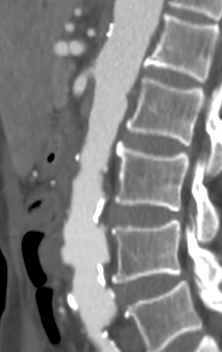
Sagittal CT angiogram reformat of the abdominal aorta.
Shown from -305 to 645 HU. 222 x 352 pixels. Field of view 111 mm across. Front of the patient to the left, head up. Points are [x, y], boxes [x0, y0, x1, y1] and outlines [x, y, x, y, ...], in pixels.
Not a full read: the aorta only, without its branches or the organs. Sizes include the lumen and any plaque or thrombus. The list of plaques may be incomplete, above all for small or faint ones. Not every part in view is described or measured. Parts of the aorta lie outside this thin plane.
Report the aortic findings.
Aorta from the descending thoracic part to the abdominal part outline [116, 0, 165, 2, 129, 91, 131, 110, 118, 124, 101, 173, 110, 176, 110, 197, 98, 197, 86, 215, 68, 200, 80, 170, 73, 157, 86, 141, 96, 85, 91, 66, 107, 40, 103, 29, 114, 19]: not aneurysmal, dissected or narrowed, up to about 21 mm wide on this picture. Non-calcified plaque or thrombus: [106, 187]; [129, 99]. Wall calcification: [77, 157]; [109, 34].
Abdominal aorta outline [105, 197, 99, 219, 106, 221, 109, 257, 102, 267, 105, 287, 114, 294, 110, 319, 114, 325, 85, 330, 68, 305, 67, 281, 48, 270, 39, 251, 47, 238, 64, 227, 68, 218, 63, 211, 78, 208, 91, 216, 92, 206]: aneurysm, greatest width here about 28 mm. Patent lumen: [83, 241]. Non-calcified plaque or thrombus: outline [55, 233, 61, 233, 63, 236, 63, 245, 60, 249, 63, 262, 68, 263, 74, 269, 71, 282, 68, 281, 67, 275, 63, 277, 48, 270, 47, 264, 41, 257, 40, 246, 47, 238, 52, 238]; [78, 319]. Wall calcification: [71, 301]; [99, 207]; [101, 279]; [112, 295].